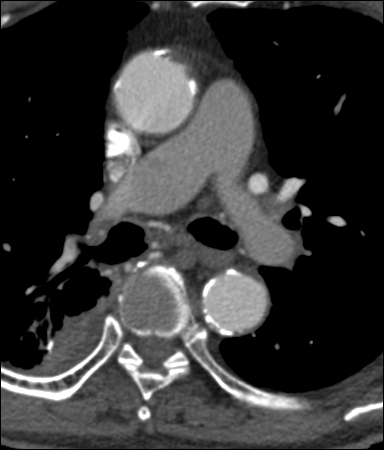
Axial CT angiography image of the chest.
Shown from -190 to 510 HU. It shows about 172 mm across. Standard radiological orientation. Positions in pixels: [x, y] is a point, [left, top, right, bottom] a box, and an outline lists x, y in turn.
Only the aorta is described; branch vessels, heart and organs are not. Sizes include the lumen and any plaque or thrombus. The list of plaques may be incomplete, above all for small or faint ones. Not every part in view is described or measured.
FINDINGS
Ascending aorta outline [156, 51, 164, 51, 168, 58, 181, 65, 185, 75, 195, 82, 194, 99, 186, 116, 167, 131, 132, 129, 120, 113, 114, 96, 114, 86, 125, 67, 135, 57]: borderline in width, below aneurysm size; no dissection or stenosis, diameter about 36 mm. Patent lumen: near 290 HU. Wall calcification: [117, 85], along the right wall; [159, 52], along the anterior wall; [192, 85], along the left wall.
Descending aorta outline [227, 267, 240, 267, 254, 273, 263, 284, 266, 293, 266, 306, 260, 320, 249, 329, 234, 335, 224, 335, 210, 327, 203, 314, 203, 289, 207, 281, 219, 270]: not aneurysmal, dissected or narrowed, diameter about 30 mm. Patent lumen: outline [223, 275, 253, 280, 264, 289, 266, 302, 260, 318, 241, 331, 222, 323, 207, 303, 207, 297, 214, 290, 219, 276]. Wall calcification: [207, 287], along the right anterior wall; [231, 271], along the anterior wall.
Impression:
Borderline calibre of the ascending aorta. Atherosclerosis, with aortic wall calcification.